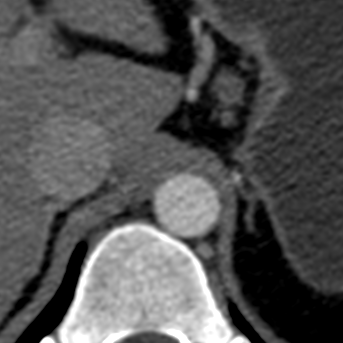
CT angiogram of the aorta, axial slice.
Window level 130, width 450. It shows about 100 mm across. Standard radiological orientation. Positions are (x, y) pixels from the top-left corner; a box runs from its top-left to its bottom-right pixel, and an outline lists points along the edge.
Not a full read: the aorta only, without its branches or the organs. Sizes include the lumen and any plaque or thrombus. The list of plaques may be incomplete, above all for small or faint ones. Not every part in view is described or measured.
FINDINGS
Aorta (154, 173)-(218, 236): normal, diameter about 19 mm.
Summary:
Normal aorta here.